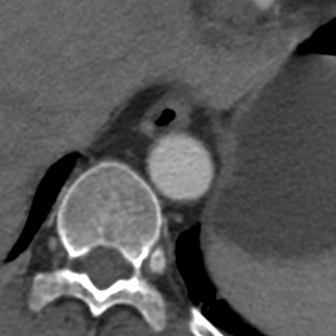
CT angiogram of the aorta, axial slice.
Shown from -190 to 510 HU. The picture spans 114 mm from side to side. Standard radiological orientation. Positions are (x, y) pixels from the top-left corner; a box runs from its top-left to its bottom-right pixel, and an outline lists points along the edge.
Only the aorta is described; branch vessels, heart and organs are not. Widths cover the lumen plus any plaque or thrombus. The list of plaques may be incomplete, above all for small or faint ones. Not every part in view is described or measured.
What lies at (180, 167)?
Lumen of the aorta.
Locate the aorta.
(150, 134)-(211, 199).
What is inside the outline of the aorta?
Lumen: about 260 HU.
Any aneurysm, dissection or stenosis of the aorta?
Single lumen, without aneurysm or stenosis.
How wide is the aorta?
23 x 20 mm.